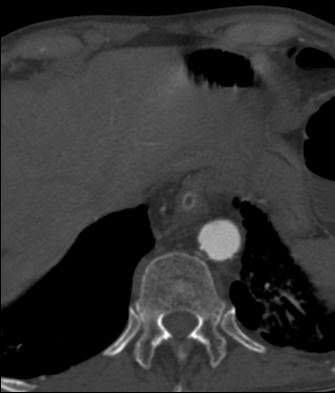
CT angiography of the aorta, axial slice.
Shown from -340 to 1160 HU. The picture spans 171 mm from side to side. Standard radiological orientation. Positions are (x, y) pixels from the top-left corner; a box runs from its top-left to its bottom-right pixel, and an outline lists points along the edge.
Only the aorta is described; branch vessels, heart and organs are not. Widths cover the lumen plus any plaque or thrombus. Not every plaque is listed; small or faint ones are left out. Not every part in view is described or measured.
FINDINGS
Aorta outline (215, 220) (230, 221) (237, 228) (240, 236) (239, 248) (230, 258) (224, 260) (214, 260) (199, 249) (200, 230) (204, 224): no aneurysm, dissection or stenosis, diameter about 22 mm.
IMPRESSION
No aneurysm, dissection or stenosis here.